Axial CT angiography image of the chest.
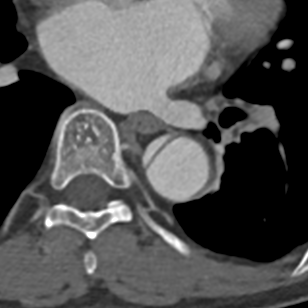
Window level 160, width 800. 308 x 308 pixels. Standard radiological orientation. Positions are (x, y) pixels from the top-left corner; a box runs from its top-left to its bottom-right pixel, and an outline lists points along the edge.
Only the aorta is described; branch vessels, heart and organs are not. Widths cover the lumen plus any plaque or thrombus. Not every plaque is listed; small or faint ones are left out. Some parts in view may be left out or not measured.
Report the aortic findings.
Descending aorta: (143, 132)-(210, 202)
- finding: dissection
- true lumen: (155, 148), on the right anterior side
- false lumen: outline (181, 135) (194, 139) (202, 147) (210, 168) (207, 185) (202, 188) (206, 192) (204, 194) (197, 191) (194, 198) (178, 198) (174, 202) (158, 194) (147, 178) (153, 170) (158, 153) (168, 145) (173, 145) (176, 137), near 300 HU